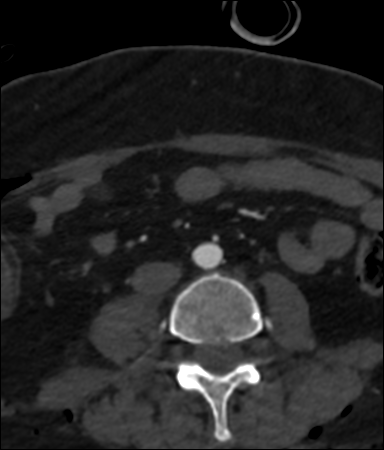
Axial CT angiography image of the abdomen.
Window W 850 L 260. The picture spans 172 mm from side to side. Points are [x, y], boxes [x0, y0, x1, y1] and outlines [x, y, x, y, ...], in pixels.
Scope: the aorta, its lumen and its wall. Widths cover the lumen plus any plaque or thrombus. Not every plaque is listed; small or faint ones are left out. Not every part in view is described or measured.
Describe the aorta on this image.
Abdominal aorta: [194, 245, 221, 267]
- finding: unremarkable
- size: measuring 13 by 10 mm
- patent lumen: about 390 HU